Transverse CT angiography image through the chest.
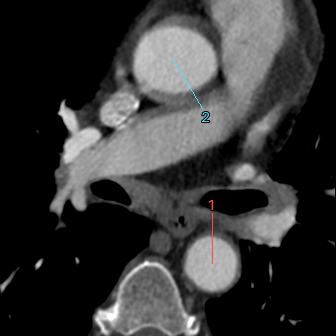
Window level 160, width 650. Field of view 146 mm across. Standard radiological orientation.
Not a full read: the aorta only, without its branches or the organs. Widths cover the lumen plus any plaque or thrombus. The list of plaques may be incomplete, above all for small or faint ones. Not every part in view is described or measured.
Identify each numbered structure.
1. Patent lumen of the descending aorta.
2. Patent lumen of the ascending aorta.
No dissection or stenosis here.